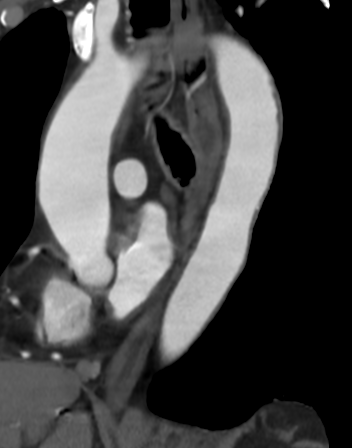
CT angiography, oblique sagittal view along the aortic arch.
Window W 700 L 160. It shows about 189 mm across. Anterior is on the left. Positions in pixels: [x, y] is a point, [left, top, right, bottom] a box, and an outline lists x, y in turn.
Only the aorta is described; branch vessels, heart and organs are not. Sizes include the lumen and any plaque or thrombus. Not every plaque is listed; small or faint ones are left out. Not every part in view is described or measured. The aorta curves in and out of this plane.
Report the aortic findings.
Ascending aorta outline [99, 42, 110, 42, 118, 56, 139, 64, 137, 76, 110, 132, 106, 163, 110, 219, 105, 241, 59, 241, 50, 231, 51, 225, 39, 198, 39, 170, 45, 141, 56, 113, 94, 61]: slightly wide (borderline), with no dissection or stenosis, up to about 37 mm wide on this picture.
Descending aorta outline [225, 39, 251, 53, 275, 93, 274, 106, 280, 117, 275, 124, 272, 166, 251, 214, 237, 271, 198, 331, 172, 354, 164, 346, 165, 316, 217, 199, 231, 143, 231, 114, 217, 64, 217, 40]: single lumen, without dissection or stenosis; this cut does not show the true width, only partly in this plane.